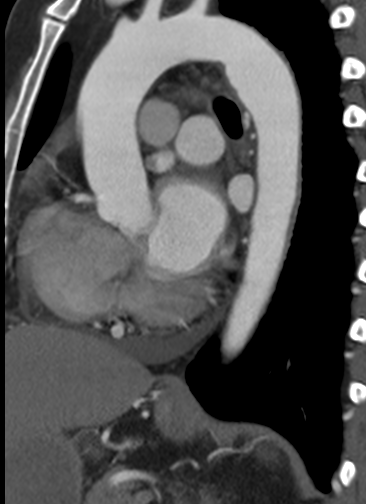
Oblique sagittal (candy-cane) CT angiogram reformat of the thoracic aorta.
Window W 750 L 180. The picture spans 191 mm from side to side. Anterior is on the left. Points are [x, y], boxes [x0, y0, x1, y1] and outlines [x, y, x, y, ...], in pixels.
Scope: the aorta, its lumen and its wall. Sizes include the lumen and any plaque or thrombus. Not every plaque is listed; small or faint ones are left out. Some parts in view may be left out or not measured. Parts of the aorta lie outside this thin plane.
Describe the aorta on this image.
Aorta from the ascending part to the descending thoracic part: [80, 4, 299, 355]
- finding: not aneurysmal, dissected or narrowed
- size: up to about 31 mm wide on this picture